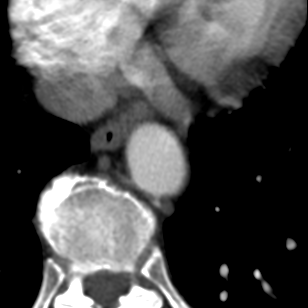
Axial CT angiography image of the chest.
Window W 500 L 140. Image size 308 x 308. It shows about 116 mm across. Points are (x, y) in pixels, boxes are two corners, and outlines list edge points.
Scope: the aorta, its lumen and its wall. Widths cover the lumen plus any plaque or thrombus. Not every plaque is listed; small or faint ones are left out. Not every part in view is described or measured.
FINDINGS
Descending thoracic aorta (123, 127)-(191, 199): single lumen, without aneurysm or stenosis, 28 x 25 mm. Patent lumen: about 250 HU.
Summary:
No aneurysm, dissection or stenosis here.